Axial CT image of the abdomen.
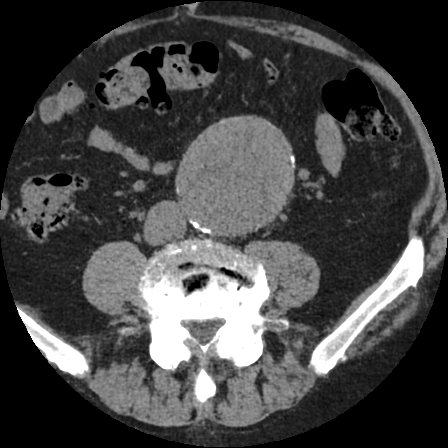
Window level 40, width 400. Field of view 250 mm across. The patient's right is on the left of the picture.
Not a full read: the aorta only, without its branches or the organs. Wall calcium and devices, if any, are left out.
The image passes through the abdominal aorta.
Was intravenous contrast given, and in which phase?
This is an unenhanced scan. Attenuation in the aorta is near 40 HU.